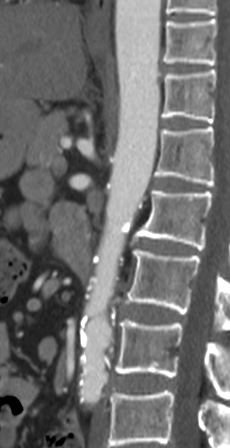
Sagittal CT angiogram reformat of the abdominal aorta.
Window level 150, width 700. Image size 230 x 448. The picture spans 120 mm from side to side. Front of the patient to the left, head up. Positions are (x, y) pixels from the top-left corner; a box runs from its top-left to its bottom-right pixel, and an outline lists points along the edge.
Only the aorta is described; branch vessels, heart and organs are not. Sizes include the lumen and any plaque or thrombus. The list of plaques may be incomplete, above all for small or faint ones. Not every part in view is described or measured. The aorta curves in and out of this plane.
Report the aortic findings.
Aorta from the descending thoracic part to the abdominal part outline (117, 0) (160, 0) (156, 147) (142, 207) (124, 234) (116, 268) (106, 396) (82, 404) (80, 325) (107, 223) (107, 184) (120, 129): no aneurysm, dissection or stenosis, up to about 22 mm wide on this picture. Non-calcified plaque or thrombus: (108, 313). Calcified plaque: (83, 340); (83, 357); (96, 259); (107, 361); (113, 316); (126, 228).